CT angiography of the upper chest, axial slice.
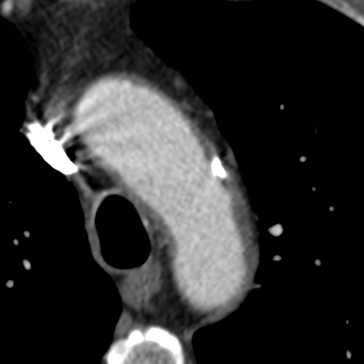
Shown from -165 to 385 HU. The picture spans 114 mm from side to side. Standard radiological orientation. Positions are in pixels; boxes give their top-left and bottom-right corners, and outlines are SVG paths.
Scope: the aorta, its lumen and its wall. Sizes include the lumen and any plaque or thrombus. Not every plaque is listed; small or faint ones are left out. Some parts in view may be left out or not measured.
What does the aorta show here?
Aortic arch outline M114 76L131 78L157 93L190 126L198 145L220 158L222 187L230 194V218L241 244V281L223 303L200 305L184 291L176 273L178 246L165 236L146 202L77 129L75 111L83 96Z: single lumen, without aneurysm or stenosis, seen along its length, about 26 mm in width. Wall calcification: (x=216, y=168).